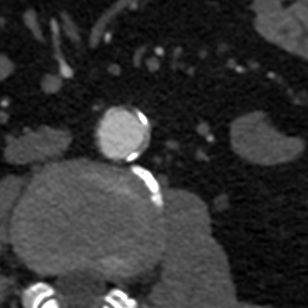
Axial CT angiography image of the abdomen.
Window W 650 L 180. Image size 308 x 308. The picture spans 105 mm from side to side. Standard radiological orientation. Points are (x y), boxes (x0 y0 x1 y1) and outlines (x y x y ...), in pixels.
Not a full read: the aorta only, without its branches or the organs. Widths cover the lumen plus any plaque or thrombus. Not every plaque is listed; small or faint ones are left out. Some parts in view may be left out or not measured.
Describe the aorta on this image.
Abdominal aorta (99 108 149 158): no aneurysm, dissection or stenosis, 18 x 17 mm. Lumen: outline (121 110 138 119 143 138 126 156 107 156 101 146 99 128 106 116), about 290 HU. Wall calcification: (132 156), along the left posterior wall; (143 119), along the left anterior wall.